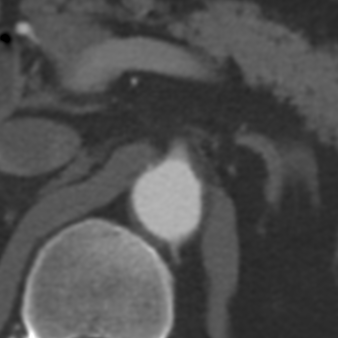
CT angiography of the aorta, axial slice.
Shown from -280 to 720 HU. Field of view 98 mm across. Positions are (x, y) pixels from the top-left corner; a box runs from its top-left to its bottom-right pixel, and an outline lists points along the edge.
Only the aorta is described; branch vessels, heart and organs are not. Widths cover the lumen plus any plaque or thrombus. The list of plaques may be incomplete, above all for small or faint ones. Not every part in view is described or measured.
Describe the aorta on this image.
Aorta outline (168, 157) (183, 157) (200, 181) (198, 223) (176, 242) (154, 235) (132, 206) (132, 188) (137, 179): no aneurysm, dissection or stenosis, measuring 24 by 20 mm.